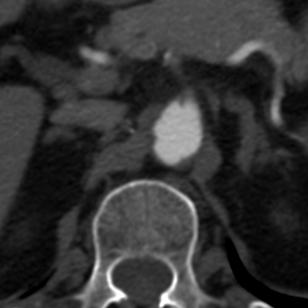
Axial CT angiography image of the aorta.
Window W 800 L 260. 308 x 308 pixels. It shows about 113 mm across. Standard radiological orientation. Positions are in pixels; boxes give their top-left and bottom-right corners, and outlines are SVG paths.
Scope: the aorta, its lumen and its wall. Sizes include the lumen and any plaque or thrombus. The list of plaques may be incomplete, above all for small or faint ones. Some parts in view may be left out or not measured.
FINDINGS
Aorta x1=153 y1=103 x2=205 y2=166: no aneurysm, dissection or stenosis, about 19 mm wide, cut at a slant. Non-calcified wall material: (x=188, y=161), on the posterior side.
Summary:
No aneurysm, dissection or stenosis here. Non-calcified plaque or thrombus.